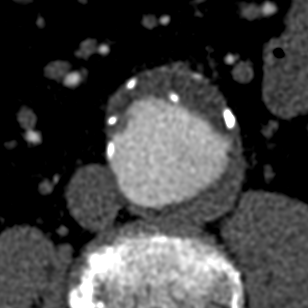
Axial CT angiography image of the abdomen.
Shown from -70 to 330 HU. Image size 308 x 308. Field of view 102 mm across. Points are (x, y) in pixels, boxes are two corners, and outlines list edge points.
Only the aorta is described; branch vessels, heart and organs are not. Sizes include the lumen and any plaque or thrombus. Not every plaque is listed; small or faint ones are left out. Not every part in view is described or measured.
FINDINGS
Abdominal aorta outline (164, 67) (174, 67) (203, 79) (237, 120) (237, 134) (243, 150) (243, 179) (239, 191) (219, 215) (197, 225) (168, 225) (146, 215) (121, 190) (107, 158) (105, 116) (111, 100) (136, 75): aneurysmal dilatation, 55 x 44 mm. Contrast-filled lumen: outline (150, 97) (186, 109) (206, 121) (211, 130) (227, 142) (225, 162) (216, 177) (198, 187) (193, 195) (162, 205) (132, 201) (121, 190) (110, 161) (115, 151) (111, 140) (127, 128) (133, 104). Non-calcified wall material: (208, 106), near 40 HU. Calcified plaque: (230, 118), on the left anterior side.
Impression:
Aneurysm of the abdominal aorta. Calcified plaque and non-calcified plaque or thrombus.